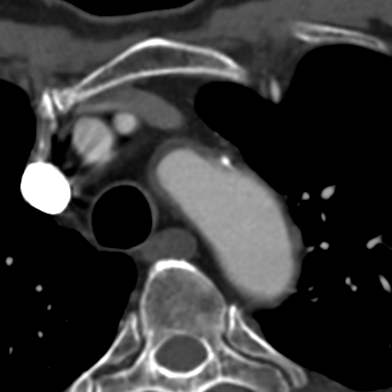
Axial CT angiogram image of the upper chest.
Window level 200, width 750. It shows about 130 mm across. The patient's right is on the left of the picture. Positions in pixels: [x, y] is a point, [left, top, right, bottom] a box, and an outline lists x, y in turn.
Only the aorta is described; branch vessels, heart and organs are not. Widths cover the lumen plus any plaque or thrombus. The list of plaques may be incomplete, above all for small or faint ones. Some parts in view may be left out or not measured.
Aorta:
Aortic arch outline [173, 152, 191, 152, 211, 166, 227, 164, 240, 177, 260, 187, 272, 201, 289, 244, 289, 275, 275, 293, 253, 290, 239, 282, 217, 246, 177, 200, 169, 165]: not aneurysmal, dissected or narrowed, seen along its length, about 24 mm in width. Patent lumen: near 290 HU.
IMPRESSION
No aneurysm, dissection or stenosis here.